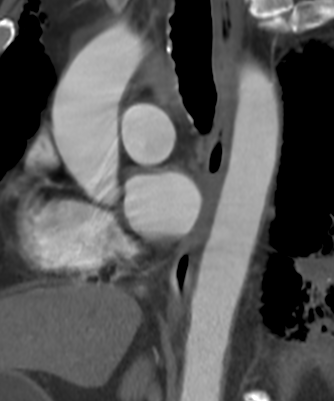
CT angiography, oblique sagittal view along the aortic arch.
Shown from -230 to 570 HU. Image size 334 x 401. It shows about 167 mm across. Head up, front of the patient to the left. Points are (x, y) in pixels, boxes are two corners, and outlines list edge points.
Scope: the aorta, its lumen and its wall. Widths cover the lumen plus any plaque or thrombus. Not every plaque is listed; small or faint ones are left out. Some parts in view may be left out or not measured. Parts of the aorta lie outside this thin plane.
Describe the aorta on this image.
Aorta from the ascending part to the arch (54, 24)-(141, 147): not aneurysmal, dissected or narrowed, up to about 30 mm wide on this picture.
Aorta from the descending thoracic part to the diaphragm outline (253, 69) (270, 83) (275, 106) (275, 154) (264, 194) (267, 207) (261, 232) (248, 252) (237, 314) (227, 328) (228, 367) (222, 400) (181, 400) (189, 352) (186, 323) (193, 307) (187, 301) (198, 289) (204, 252) (230, 168) (240, 84) (243, 74): single lumen, without aneurysm or stenosis, up to about 24 mm wide on this picture. Non-calcified plaque or thrombus: outline (225, 348) (228, 349) (228, 367) (224, 373) (223, 387) (220, 389) (221, 361); (235, 312); (260, 224).